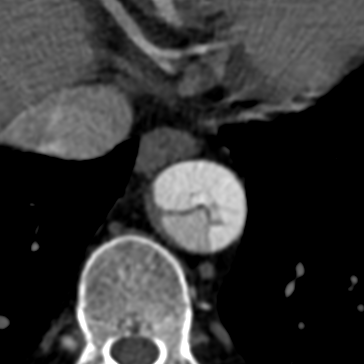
CT angiogram of the chest, axial slice.
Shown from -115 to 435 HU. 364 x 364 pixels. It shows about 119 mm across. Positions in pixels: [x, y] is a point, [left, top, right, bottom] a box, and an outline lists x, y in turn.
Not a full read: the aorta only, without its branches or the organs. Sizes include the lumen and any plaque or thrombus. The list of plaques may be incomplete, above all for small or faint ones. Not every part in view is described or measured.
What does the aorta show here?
Descending aorta [148, 162, 244, 249]: dissected, with a true and a false lumen, diameter about 31 mm. True lumen: outline [196, 211, 204, 211, 207, 218, 207, 225, 200, 228, 205, 242, 200, 249, 190, 249, 181, 245, 164, 227, 162, 218, 165, 215, 184, 217], on the right posterior side. False lumen: [215, 188], on the left anterior side, about 310 HU. Non-calcified plaque or thrombus: outline [149, 200, 164, 211, 161, 223, 168, 237, 154, 226, 148, 212], on the right side.